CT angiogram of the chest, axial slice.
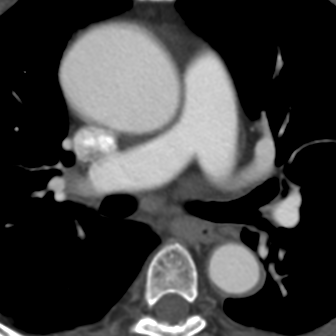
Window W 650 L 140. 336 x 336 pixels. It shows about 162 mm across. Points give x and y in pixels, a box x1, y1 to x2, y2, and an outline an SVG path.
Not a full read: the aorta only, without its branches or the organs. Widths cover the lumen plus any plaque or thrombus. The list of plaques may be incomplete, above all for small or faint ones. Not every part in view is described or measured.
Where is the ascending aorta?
x1=61 y1=26 x2=178 y2=131.
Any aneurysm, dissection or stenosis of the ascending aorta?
Aneurysmal dilatation.
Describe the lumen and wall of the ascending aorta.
Contrast-filled lumen: about 280 HU.
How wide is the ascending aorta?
About 48 mm wide, cut at a slant.
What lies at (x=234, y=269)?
Contrast-filled lumen of the descending thoracic aorta.
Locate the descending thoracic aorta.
x1=210 y1=246 x2=265 y2=295.
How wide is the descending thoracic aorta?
Short axis about 23 mm (oblique cut).
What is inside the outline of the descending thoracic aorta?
Contrast-filled lumen: near 280 HU. Non-calcified wall material: outline M255 256L260 259L265 269V279L257 291L245 295L244 292L256 283L259 276Z, on the left side.
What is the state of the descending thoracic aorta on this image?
No aneurysm, dissection or stenosis.